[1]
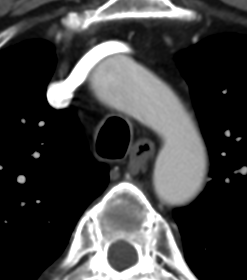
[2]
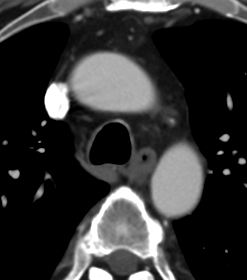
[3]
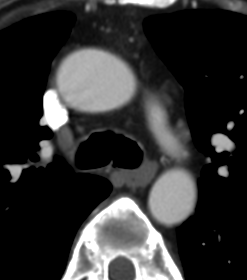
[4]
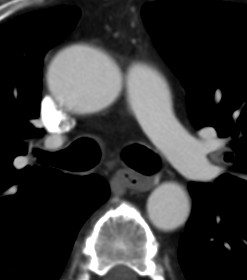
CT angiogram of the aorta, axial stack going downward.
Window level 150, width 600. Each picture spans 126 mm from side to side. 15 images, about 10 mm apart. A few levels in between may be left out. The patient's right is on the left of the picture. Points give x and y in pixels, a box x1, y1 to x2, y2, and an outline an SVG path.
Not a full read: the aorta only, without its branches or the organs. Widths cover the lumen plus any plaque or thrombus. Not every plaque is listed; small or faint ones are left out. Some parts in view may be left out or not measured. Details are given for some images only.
Image 4. Ascending aorta x1=48 y1=47 x2=119 y2=110: borderline in width, below aneurysm size; no dissection or stenosis, 37 x 32 mm. Descending aorta x1=149 y1=185 x2=186 y2=227: normal, measuring 22 by 19 mm.
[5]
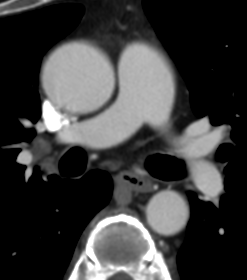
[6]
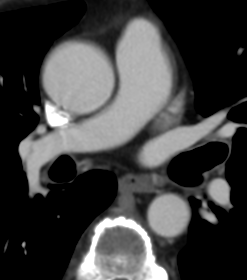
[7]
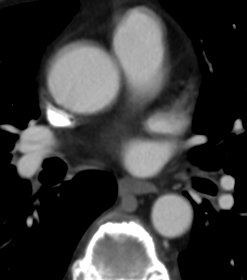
Image 7. Ascending aorta x1=50 y1=48 x2=117 y2=110: no aneurysm, dissection or stenosis, measuring 34 by 32 mm. Descending aorta x1=153 y1=196 x2=189 y2=235: normal, diameter about 19 mm.
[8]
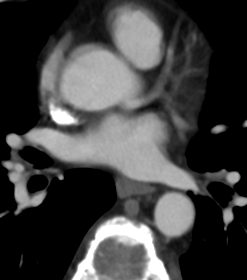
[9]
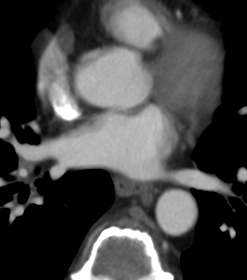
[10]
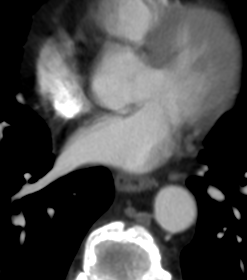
Image 10. Descending aorta x1=156 y1=188 x2=191 y2=229: normal, 22 x 18 mm.
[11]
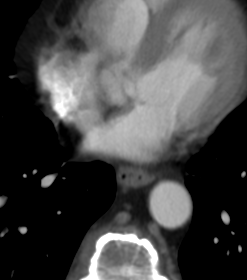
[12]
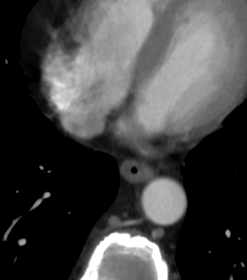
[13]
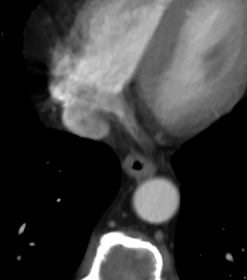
Image 11. Descending aorta x1=152 y1=185 x2=187 y2=225: normal, measuring 22 by 18 mm.
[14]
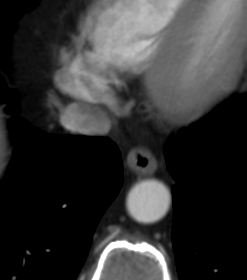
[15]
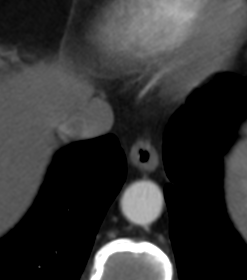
Image 15. Aorta x1=124 y1=183 x2=160 y2=223: unremarkable, 21 x 19 mm.
Conclusion:
Borderline calibre of the ascending aorta, seen from images 4 to 5. No dissection or stenosis on these images.